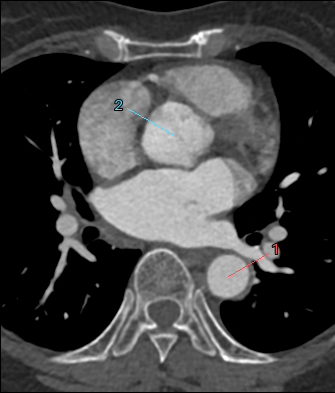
CT angiography of the chest, axial slice.
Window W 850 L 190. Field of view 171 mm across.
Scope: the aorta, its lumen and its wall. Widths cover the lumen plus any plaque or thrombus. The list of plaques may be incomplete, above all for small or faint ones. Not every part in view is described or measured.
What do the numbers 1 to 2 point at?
1. Lumen of the descending thoracic aorta.
2. Lumen of the proximal ascending aorta.
No aneurysm, dissection or stenosis here.